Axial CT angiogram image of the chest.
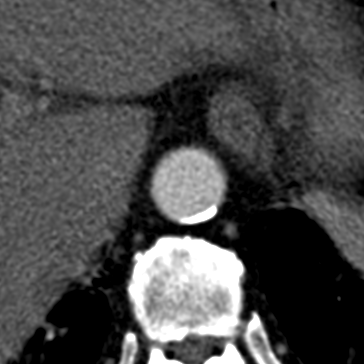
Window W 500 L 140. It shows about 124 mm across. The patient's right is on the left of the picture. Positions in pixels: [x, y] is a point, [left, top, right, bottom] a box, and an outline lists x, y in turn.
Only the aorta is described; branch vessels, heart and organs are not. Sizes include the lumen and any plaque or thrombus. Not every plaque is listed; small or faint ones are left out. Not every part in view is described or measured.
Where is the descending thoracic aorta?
Outline [181, 149, 203, 151, 223, 177, 218, 210, 211, 217, 195, 223, 172, 219, 154, 197, 157, 168].
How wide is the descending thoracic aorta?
About 25 mm across.
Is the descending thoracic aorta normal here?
Not aneurysmal, dissected or narrowed.
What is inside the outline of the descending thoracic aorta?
Contrast-filled lumen: about 230 HU. Calcified plaque: [210, 213], along the posterior wall.